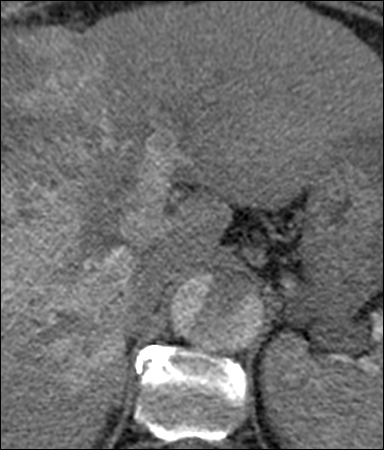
CT angiogram of the aorta, axial slice.
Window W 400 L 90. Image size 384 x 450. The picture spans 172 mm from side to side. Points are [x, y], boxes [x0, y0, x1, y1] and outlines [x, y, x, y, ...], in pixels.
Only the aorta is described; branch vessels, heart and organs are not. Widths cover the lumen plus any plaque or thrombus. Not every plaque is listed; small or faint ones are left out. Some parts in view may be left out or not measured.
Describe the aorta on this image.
Aorta outline [195, 275, 234, 279, 261, 303, 263, 321, 255, 337, 245, 347, 198, 351, 189, 338, 179, 335, 174, 330, 171, 305, 179, 282]: aneurysm with dissection, 42 x 34 mm. True lumen: [183, 309], on the right anterior side, near 130 HU. False lumen: outline [249, 294, 261, 303, 261, 316, 254, 322, 257, 333, 245, 347, 224, 345, 207, 351, 202, 350, 199, 341, 183, 335, 189, 327, 189, 333, 197, 331, 201, 340, 204, 333, 215, 339, 209, 327, 225, 330, 226, 324, 231, 323, 226, 317, 242, 309], along the left posterior wall, near 130 HU.